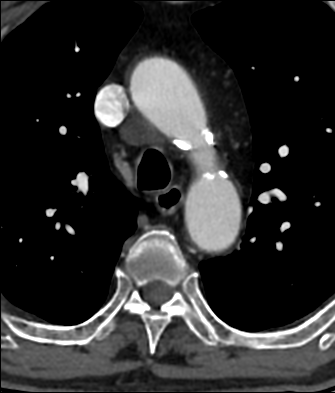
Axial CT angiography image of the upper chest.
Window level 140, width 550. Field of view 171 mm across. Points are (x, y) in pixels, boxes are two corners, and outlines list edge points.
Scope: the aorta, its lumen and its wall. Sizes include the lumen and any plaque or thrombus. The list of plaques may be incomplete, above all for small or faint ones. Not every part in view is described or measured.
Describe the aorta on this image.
Aortic arch: outline (151, 58) (168, 59) (189, 77) (205, 112) (205, 125) (213, 130) (214, 164) (226, 172) (235, 189) (239, 227) (233, 240) (217, 251) (201, 248) (187, 227) (187, 194) (199, 173) (194, 157) (132, 100) (131, 76) (141, 62)
- finding: no aneurysm, dissection or stenosis
- size: seen along its length, about 30 mm in width
- patent lumen: near 280 HU
- calcified plaque: (183, 146); (209, 137); (223, 174)